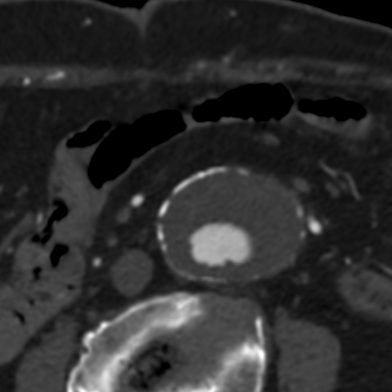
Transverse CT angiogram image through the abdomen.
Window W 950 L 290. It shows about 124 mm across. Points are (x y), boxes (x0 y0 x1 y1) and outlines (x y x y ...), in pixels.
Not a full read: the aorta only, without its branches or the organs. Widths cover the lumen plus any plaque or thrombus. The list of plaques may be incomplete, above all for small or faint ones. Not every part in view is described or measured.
Aorta:
Abdominal aorta (158 164 306 286): aneurysmal, about 39 mm wide, cut at a slant. Contrast-filled lumen: outline (205 226 239 230 246 239 244 258 224 259 222 263 199 261 192 252 192 237), on the right posterior side, about 450 HU. Non-calcified plaque or thrombus: outline (236 168 248 173 257 169 269 171 282 190 293 190 293 201 301 209 303 220 301 240 291 260 269 278 246 284 231 284 227 276 178 267 168 253 171 243 165 239 165 217 173 201 216 171), about 40 HU.
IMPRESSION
Aneurysm of the abdominal aorta. Non-calcified plaque or thrombus.